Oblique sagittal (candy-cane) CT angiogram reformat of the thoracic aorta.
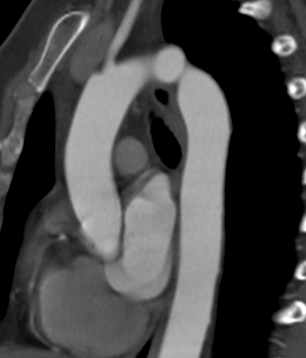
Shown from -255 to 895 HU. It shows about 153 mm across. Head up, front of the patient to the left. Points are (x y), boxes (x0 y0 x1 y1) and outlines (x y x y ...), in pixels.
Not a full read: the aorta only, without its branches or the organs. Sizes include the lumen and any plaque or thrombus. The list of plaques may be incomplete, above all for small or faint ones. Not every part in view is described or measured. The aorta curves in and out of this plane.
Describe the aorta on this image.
Aorta from the ascending part to the descending thoracic part outline (162 49 179 49 188 66 210 77 224 99 229 126 219 265 198 357 158 357 180 261 187 129 179 82 151 74 113 139 110 168 121 225 111 258 87 243 66 180 66 142 88 79 109 59 148 60): unremarkable, greatest width here about 23 mm.